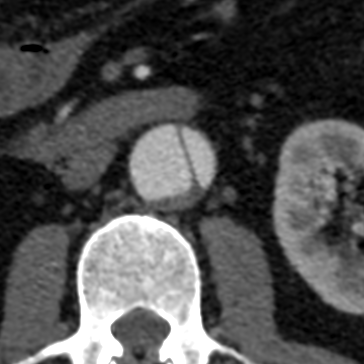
Transverse CT angiogram image through the abdomen.
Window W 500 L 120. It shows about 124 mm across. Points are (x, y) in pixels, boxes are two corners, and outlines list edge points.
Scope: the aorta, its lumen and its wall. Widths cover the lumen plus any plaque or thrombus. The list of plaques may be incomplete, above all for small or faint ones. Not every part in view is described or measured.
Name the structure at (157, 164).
False lumen of the abdominal aorta.
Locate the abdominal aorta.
Outline (162, 125) (196, 131) (208, 143) (214, 157) (210, 183) (198, 199) (182, 207) (166, 207) (144, 199) (130, 173) (134, 147) (146, 133).
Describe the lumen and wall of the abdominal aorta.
True lumen: outline (184, 127) (196, 131) (212, 151) (214, 171) (206, 185) (199, 184) (191, 167) (181, 135), along the left wall, near 220 HU. False lumen: outline (162, 125) (173, 125) (176, 129) (192, 175) (190, 187) (172, 197) (144, 199) (134, 185) (130, 159) (138, 141), along the right wall, about 210 HU. Non-calcified wall material: outline (192, 178) (203, 188) (198, 199) (182, 207) (158, 203) (160, 198) (184, 194) (191, 187), along the posterior wall.
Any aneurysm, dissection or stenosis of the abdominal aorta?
Dissected, with a true and a false lumen.
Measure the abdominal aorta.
About 28 mm across.